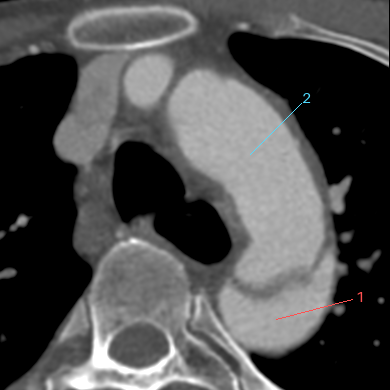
CT angiogram of the upper chest, axial slice.
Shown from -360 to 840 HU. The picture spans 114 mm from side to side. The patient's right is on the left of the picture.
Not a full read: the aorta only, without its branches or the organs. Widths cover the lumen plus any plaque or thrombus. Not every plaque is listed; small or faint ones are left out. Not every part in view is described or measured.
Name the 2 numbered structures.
1. False lumen of the aortic arch.
2. True lumen of the aortic arch.
Dissection in part of the aortic arch.